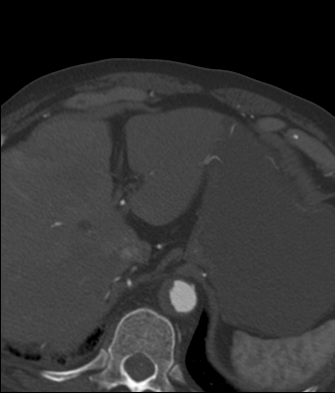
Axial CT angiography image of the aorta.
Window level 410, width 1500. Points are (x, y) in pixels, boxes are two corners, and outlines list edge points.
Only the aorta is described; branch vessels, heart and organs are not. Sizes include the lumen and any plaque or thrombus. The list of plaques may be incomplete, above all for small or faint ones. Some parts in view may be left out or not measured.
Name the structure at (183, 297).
Contrast-filled lumen of the aorta.
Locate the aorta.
Outline (176, 280) (188, 283) (193, 288) (195, 295) (193, 307) (181, 315) (169, 312) (161, 300) (164, 288).
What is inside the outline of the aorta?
Contrast-filled lumen: outline (176, 280) (184, 282) (193, 288) (195, 302) (193, 307) (187, 311) (177, 311) (172, 303) (170, 291), along the left wall, taking 65% of the vessel's area. Wall thickening: outline (171, 282) (173, 282) (173, 286) (169, 291) (169, 297) (176, 311) (183, 312) (181, 315) (169, 312) (162, 304) (162, 291), on the right side, near 50 HU.
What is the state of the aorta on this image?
Non-enhancing thickening of the wall.